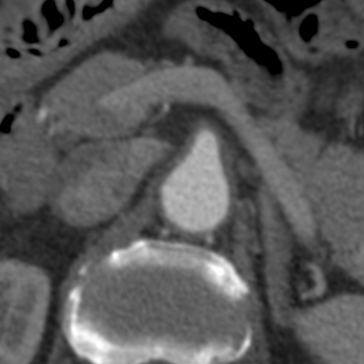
CT angiography of the aorta, axial slice.
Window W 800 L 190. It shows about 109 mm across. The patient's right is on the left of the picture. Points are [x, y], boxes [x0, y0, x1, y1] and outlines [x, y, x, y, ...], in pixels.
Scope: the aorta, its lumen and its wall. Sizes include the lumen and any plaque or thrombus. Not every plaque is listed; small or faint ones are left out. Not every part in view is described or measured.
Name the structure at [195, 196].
Lumen of the aorta.
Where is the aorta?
[163, 159, 227, 230].
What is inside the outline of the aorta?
Lumen: near 330 HU.
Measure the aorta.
About 21 mm across.
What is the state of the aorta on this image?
Single lumen, without aneurysm or stenosis.